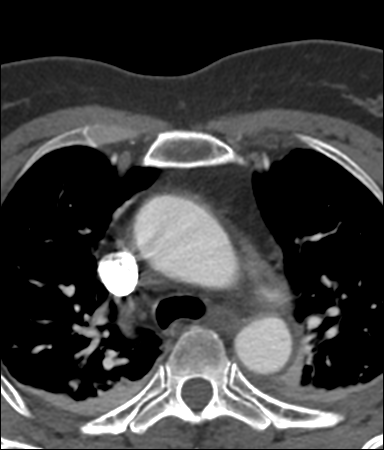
CT angiography of the chest, axial slice.
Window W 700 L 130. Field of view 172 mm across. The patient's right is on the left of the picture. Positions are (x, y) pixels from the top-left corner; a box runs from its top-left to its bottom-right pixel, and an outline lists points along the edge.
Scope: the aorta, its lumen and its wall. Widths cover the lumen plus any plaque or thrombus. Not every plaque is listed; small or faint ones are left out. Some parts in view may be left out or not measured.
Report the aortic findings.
Ascending aorta (137, 197)-(233, 284): not aneurysmal, dissected or narrowed, about 32 mm wide, cut at a slant. Patent lumen: about 300 HU.
Descending thoracic aorta (237, 318)-(290, 371): unremarkable, 24 x 23 mm.